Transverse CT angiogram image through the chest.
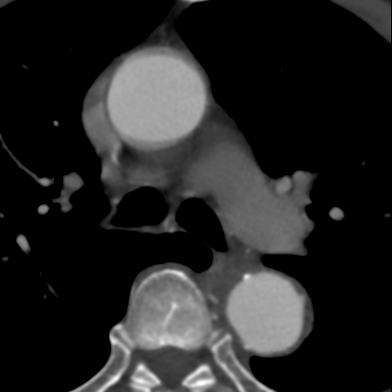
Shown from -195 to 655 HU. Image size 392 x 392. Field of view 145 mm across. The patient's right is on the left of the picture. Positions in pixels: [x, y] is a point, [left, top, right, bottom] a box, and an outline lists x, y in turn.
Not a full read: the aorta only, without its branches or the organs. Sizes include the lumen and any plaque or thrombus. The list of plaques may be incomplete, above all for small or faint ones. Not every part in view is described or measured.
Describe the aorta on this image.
Ascending aorta [107, 49, 206, 148]: borderline calibre; not dissected or narrowed, diameter about 37 mm.
Descending thoracic aorta [227, 272, 313, 353]: wider than usual, diameter about 31 mm. Non-calcified plaque or thrombus: [299, 288], on the left anterior side; [308, 321], on the left side. Calcified plaque: [246, 277], along the right anterior wall.